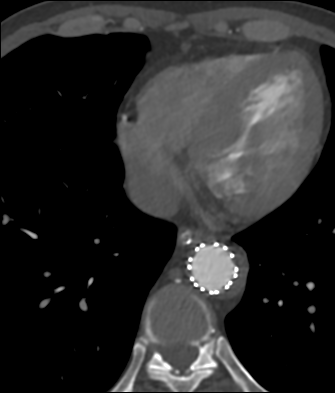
Transverse CT angiogram image through the chest.
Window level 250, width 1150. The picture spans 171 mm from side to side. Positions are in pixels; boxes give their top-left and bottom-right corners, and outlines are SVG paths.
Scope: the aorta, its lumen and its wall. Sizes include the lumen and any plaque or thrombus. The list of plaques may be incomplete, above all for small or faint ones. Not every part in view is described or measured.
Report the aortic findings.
Descending aorta outline M207 246L221 250L240 248L244 252L247 261V276L243 288L233 298H219L213 290L206 289L191 274V262L194 255Z: dissection, with two lumens, 31 x 26 mm. True lumen: outline M210 246L226 252V256L233 262L232 277L224 279L222 291L216 287L207 289L191 274L194 255L202 249L207 251Z, along the right wall, near 470 HU. False lumen: outline M230 248H240L244 252L247 261V276L243 288L236 296L219 298L217 295L228 290L233 285L232 280L238 276V267L232 260L234 254L229 251Z, on the left side, about 40 HU. A stent is in place; its struts show as bright spots around the lumen.